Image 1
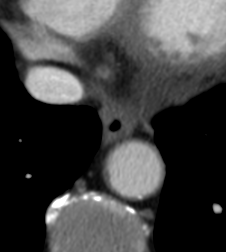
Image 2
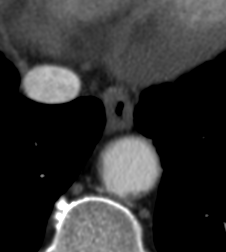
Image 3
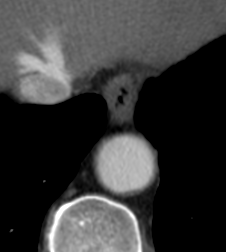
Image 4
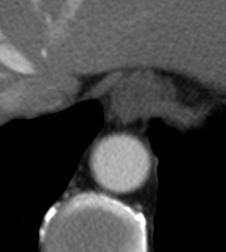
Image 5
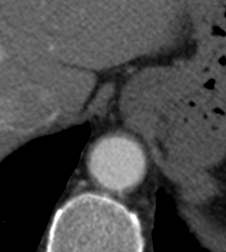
Consecutive axial CT angiogram images running from head to feet.
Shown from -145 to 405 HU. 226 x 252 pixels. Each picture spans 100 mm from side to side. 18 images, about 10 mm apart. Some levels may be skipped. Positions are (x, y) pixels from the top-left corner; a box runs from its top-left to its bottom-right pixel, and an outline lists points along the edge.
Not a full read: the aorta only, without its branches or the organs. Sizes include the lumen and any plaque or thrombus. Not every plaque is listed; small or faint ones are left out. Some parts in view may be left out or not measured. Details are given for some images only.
Image 2. Descending thoracic aorta outline (125, 137) (138, 137) (149, 145) (157, 162) (157, 175) (145, 191) (118, 195) (105, 188) (103, 154) (113, 143): no aneurysm, dissection or stenosis, measuring 27 by 24 mm.
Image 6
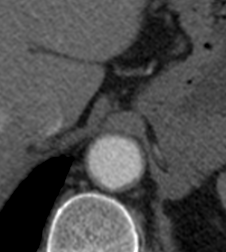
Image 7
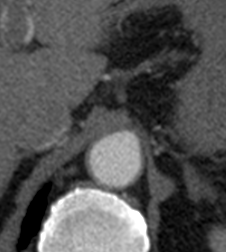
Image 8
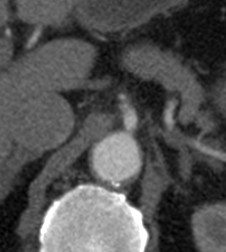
Image 7. Aorta outline (117, 131) (131, 131) (139, 139) (140, 168) (126, 185) (108, 186) (100, 183) (93, 174) (90, 151) (102, 137): single lumen, without aneurysm or stenosis, 26 x 22 mm.
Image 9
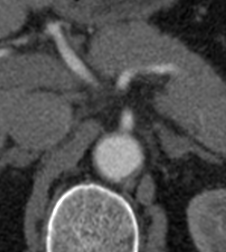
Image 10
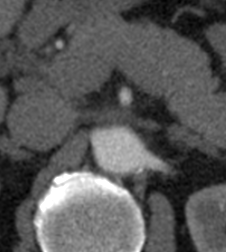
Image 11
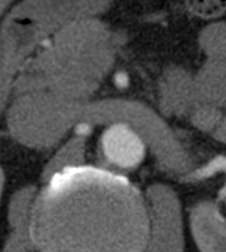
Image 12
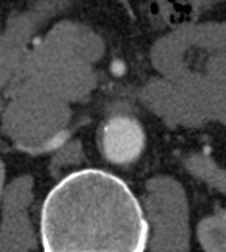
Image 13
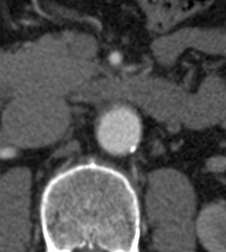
Image 10. Abdominal aorta outline (111, 127) (128, 128) (151, 154) (151, 162) (143, 173) (113, 173) (105, 171) (99, 165) (94, 153) (94, 142) (104, 128): not aneurysmal, dissected or narrowed, short axis about 20 mm (oblique cut).
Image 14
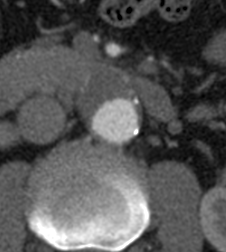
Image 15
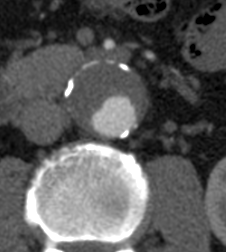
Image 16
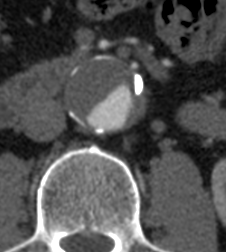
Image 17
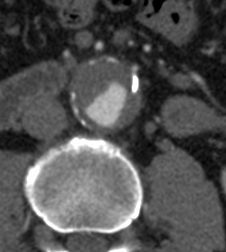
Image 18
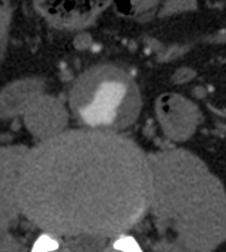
Image 18. Abdominal aorta outline (97, 60) (122, 63) (139, 82) (139, 112) (134, 120) (119, 132) (91, 132) (76, 120) (71, 111) (70, 87) (73, 78) (84, 66): aneurysmal dilatation, about 32 mm across. Patent lumen: (104, 103). Non-calcified wall material: (85, 84), around most of the circumference.
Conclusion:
Aneurysm of the abdominal aorta, seen from images 14 to 18, widest on image 16 (short axis about 35 mm). Calcified and non-calcified wall material.